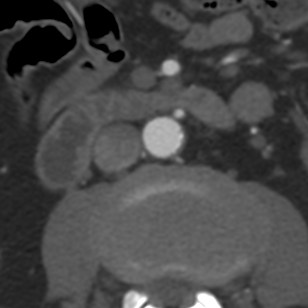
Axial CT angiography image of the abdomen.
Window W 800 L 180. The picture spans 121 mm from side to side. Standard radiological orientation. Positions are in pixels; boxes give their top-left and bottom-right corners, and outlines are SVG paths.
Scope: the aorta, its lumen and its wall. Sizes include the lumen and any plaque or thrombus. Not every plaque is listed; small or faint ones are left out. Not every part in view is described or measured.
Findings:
Abdominal aorta outline M158 118L171 120L184 133L183 147L175 155H157L144 142L146 125Z: not aneurysmal, dissected or narrowed, diameter about 16 mm.
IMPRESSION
No aneurysm, dissection or stenosis here.